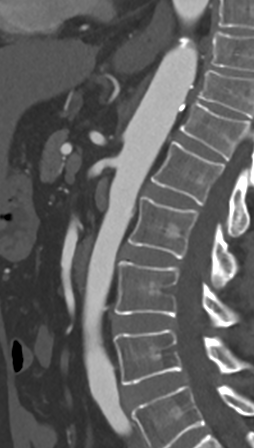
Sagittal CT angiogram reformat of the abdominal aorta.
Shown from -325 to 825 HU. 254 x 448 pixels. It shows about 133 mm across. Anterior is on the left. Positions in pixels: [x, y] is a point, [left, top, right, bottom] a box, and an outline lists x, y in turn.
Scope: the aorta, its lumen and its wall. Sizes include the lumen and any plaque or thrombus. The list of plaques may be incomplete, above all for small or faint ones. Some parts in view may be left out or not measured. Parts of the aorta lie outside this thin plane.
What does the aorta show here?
Aorta from the diaphragm to the abdominal part outline [185, 31, 194, 34, 194, 88, 186, 91, 185, 108, 175, 114, 135, 193, 115, 251, 96, 328, 118, 404, 99, 404, 87, 367, 86, 298, 91, 257, 117, 174, 112, 160, 123, 150, 124, 133, 159, 66, 175, 49, 170, 46]: single lumen, without aneurysm or stenosis, up to about 20 mm wide on this picture. Non-calcified wall material: [176, 44]. Wall calcification: [182, 107]; [184, 41]; [191, 86].